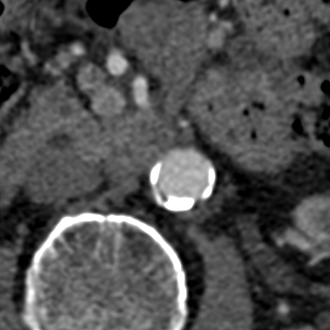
CT angiogram of the abdomen, axial slice.
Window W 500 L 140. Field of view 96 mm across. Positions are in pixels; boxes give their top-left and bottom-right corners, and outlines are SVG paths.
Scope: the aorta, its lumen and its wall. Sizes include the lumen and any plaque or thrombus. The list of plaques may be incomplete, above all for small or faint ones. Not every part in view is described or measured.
Aorta:
Abdominal aorta outline M178 147L194 149L215 170L211 194L190 210H168L157 201L150 185L154 162Z: single lumen, without aneurysm or stenosis, measuring 19 by 18 mm. Patent lumen: outline M175 150H192L202 157L208 183L197 189V197L187 192L163 191L159 185L166 157Z. Calcified plaque: (x=180, y=204), along the right posterior wall; (x=207, y=192), along the left wall.
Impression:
No aneurysm, dissection or stenosis here. Atherosclerosis, with calcified plaque.